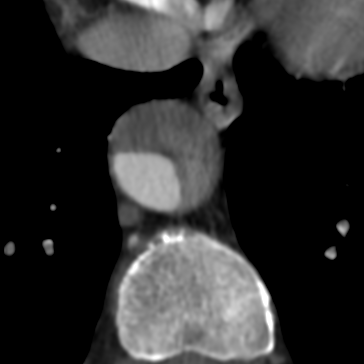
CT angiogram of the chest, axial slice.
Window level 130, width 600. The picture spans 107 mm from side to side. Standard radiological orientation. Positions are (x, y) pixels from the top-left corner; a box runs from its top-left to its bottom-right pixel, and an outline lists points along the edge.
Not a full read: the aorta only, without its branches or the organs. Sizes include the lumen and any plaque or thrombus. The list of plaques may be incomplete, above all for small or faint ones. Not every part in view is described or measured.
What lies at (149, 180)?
True lumen of the descending thoracic aorta.
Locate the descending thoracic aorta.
(112, 103)-(220, 211).
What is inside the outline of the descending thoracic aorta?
True lumen: outline (119, 148) (167, 157) (177, 167) (186, 203) (178, 211) (156, 211) (126, 195) (112, 171) (112, 158), on the right posterior side. False lumen: (197, 176), on the left posterior side, near 90 HU. Non-calcified plaque or thrombus: outline (146, 103) (192, 107) (213, 126) (220, 142) (216, 178) (212, 176) (212, 167) (203, 164) (202, 136) (191, 141) (186, 136) (174, 136) (170, 127) (166, 130) (168, 144) (181, 151) (177, 164) (156, 152) (114, 146) (119, 123) (135, 107), along the anterior wall, near 10 HU.
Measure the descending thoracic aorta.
Measuring 33 by 32 mm.
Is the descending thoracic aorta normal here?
Dissection, with two lumens.